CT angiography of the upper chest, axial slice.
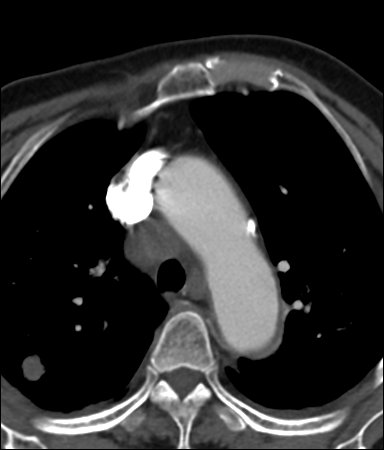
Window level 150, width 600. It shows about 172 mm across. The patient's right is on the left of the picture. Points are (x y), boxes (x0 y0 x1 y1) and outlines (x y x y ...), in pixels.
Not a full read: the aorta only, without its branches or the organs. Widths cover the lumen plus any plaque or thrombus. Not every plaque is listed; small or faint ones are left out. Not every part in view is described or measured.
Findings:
Aortic arch outline (185 156 203 159 215 167 255 219 263 257 275 281 278 302 273 335 265 345 255 350 238 351 225 341 213 306 203 260 177 233 156 203 155 183 158 171): single lumen, without aneurysm or stenosis, cut lengthwise, about 32 mm wide. Wall calcification: (251 226).
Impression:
No aneurysm, dissection or stenosis here. Atherosclerosis, with calcified plaque.